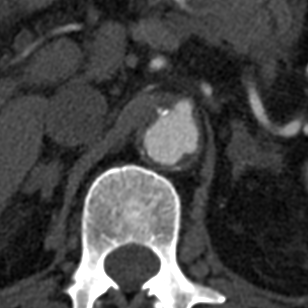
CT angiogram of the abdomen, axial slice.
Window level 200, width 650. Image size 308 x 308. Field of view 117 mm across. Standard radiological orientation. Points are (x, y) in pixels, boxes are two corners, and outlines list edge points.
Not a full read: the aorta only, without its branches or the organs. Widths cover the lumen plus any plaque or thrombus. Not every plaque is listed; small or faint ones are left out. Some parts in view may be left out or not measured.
Findings:
Abdominal aorta (140, 102)-(204, 168): non-enhancing wall thickening beside the lumen, diameter about 25 mm. Lumen: outline (179, 102) (186, 102) (190, 106) (190, 116) (197, 130) (195, 148) (191, 152) (182, 152) (172, 164) (162, 163) (147, 152) (145, 134) (156, 123) (157, 117) (173, 111), 65% of the cross-section, about 290 HU. Wall thickening: outline (153, 110) (156, 111) (155, 123) (146, 130) (144, 143) (141, 144) (141, 124), along the right wall; outline (192, 111) (201, 120) (204, 143) (201, 151) (188, 164) (175, 166) (182, 153) (191, 153) (196, 148) (198, 130) (191, 116), on the left side. Calcified plaque: (165, 112), along the right anterior wall.
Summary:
Non-enhancing wall thickening of the abdominal aorta. Calcified plaque.